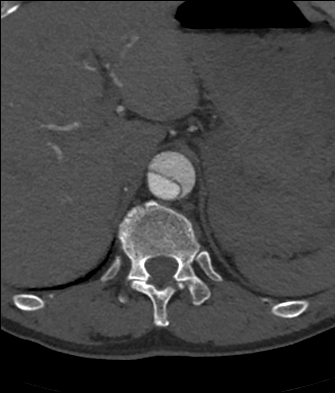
Transverse CT angiography image through the aorta.
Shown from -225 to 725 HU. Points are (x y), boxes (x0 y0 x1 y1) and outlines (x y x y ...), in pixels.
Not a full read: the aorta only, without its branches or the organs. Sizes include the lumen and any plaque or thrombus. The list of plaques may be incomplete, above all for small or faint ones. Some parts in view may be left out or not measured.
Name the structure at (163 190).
True lumen of the aorta.
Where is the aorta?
(147 152 194 199).
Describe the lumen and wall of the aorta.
True lumen: (163 190), on the right posterior side. False lumen: outline (161 152 178 152 190 162 194 170 194 182 192 188 183 196 182 186 179 182 159 173 149 173 148 165), on the left anterior side, near 330 HU.
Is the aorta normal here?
Dissected, with a true and a false lumen.